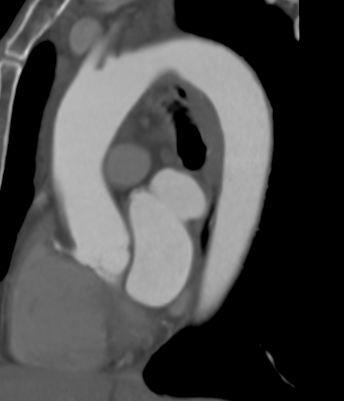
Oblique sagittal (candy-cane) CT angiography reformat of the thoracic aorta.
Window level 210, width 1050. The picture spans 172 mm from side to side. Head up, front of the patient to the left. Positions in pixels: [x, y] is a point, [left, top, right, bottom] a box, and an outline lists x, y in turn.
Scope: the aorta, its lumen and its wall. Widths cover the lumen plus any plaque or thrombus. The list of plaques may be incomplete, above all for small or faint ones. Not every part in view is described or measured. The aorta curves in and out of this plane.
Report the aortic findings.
Aorta from the ascending part to the descending thoracic part outline [187, 39, 223, 46, 243, 64, 262, 93, 269, 131, 254, 222, 232, 274, 208, 304, 203, 289, 226, 145, 219, 114, 199, 87, 168, 67, 160, 71, 106, 146, 102, 180, 127, 232, 128, 250, 74, 250, 54, 177, 58, 109, 86, 61, 98, 58, 94, 64, 100, 66, 103, 58]: no aneurysm, dissection or stenosis, greatest width here about 30 mm.